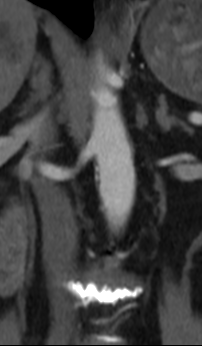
CT angiogram of the abdomen, coronal view.
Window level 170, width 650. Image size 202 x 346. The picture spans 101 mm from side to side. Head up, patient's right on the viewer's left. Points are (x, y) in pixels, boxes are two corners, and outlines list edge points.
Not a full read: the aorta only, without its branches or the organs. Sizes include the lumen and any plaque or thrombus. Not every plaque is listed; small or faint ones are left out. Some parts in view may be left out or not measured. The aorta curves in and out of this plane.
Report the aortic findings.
Abdominal aorta outline (97, 64) (104, 64) (122, 80) (115, 105) (128, 136) (126, 140) (136, 176) (132, 203) (120, 225) (112, 225) (108, 220) (91, 160) (80, 160) (94, 126) (96, 102) (90, 92) (96, 87) (100, 75): single lumen, without aneurysm or stenosis, greatest width here about 20 mm. Non-calcified plaque or thrombus: (114, 91), near 70 HU.